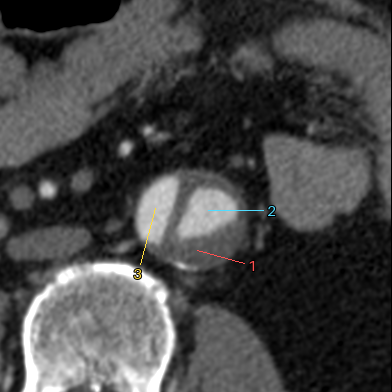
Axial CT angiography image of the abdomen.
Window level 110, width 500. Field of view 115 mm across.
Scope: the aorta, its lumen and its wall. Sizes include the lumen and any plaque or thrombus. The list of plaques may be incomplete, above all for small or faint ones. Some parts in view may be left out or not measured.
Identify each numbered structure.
1. Non-calcified wall material in the abdominal aorta.
2. False lumen of the abdominal aorta.
3. True lumen of the abdominal aorta.
Dissection of the abdominal aorta.